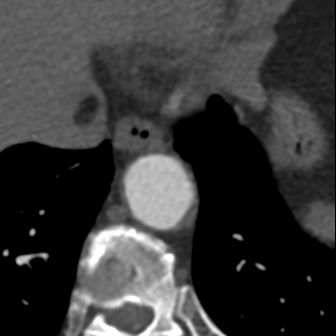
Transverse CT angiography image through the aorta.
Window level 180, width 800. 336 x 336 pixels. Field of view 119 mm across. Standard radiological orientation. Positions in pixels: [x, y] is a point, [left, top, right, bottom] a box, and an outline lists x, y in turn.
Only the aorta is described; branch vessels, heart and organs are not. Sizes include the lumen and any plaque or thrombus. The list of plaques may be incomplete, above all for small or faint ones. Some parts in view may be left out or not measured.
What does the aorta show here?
[{"segment": "aorta", "location": "[124, 155, 197, 228]", "finding": "not aneurysmal, dissected or narrowed", "size": "measuring 29 by 24 mm", "non-calcified wall material": "outline [192, 201, 197, 202, 193, 220, 185, 228, 178, 228, 177, 224], on the left posterior side, about 60 HU"}]